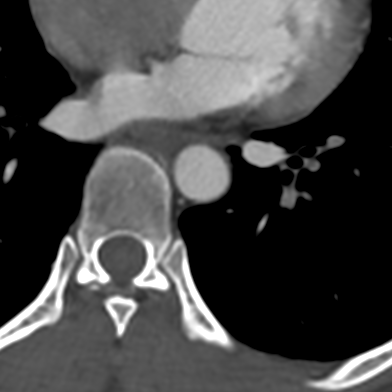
CT angiography of the chest, axial slice.
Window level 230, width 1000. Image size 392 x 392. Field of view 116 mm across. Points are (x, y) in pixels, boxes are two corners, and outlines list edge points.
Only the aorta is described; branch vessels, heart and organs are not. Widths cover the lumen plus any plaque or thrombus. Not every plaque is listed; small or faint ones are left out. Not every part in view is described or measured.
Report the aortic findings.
Descending aorta (175, 149)-(227, 203): normal, about 16 mm across. Patent lumen: near 380 HU.